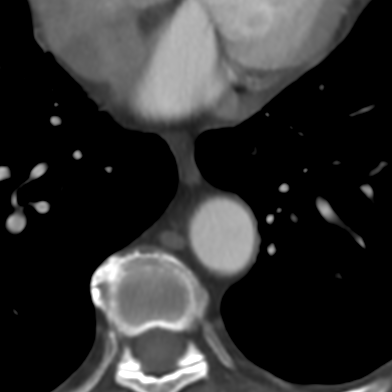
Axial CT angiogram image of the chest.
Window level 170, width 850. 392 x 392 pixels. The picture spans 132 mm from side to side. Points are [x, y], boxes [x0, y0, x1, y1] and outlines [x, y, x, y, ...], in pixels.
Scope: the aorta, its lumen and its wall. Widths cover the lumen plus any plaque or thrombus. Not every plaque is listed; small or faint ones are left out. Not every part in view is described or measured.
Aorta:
Descending thoracic aorta [193, 200, 252, 269]: single lumen, without aneurysm or stenosis, 24 x 20 mm.
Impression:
No aneurysm, dissection or stenosis here.